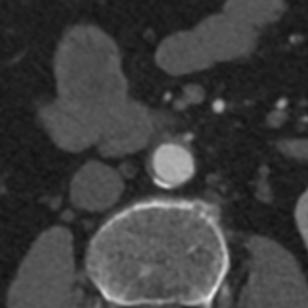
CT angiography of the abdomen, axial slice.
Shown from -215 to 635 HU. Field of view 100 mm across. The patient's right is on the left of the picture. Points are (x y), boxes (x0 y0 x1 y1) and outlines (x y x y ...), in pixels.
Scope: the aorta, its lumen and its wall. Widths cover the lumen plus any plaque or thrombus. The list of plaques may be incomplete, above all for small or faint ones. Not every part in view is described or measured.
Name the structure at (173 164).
Lumen of the abdominal aorta.
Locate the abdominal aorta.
(154 144 192 189).
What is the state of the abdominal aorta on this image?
Single lumen, without aneurysm or stenosis.
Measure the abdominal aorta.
15 x 13 mm.
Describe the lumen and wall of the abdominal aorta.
Lumen: near 350 HU.